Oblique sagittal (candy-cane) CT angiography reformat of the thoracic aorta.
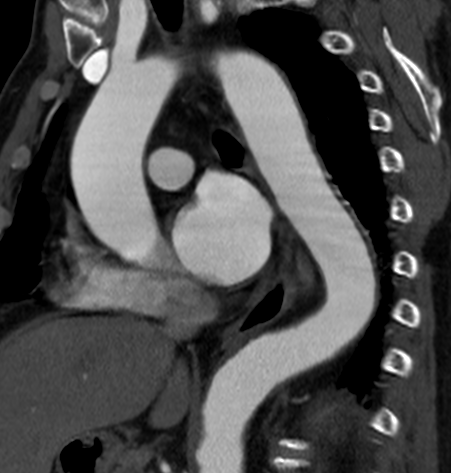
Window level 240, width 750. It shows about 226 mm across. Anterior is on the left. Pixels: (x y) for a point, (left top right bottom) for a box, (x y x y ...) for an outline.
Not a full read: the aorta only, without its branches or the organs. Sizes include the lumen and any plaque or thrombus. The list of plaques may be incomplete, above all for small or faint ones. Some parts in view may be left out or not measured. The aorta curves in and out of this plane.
Aorta:
Aorta from the ascending part to the arch (71 49 179 233): borderline in width in the ascending part, below aneurysm size; no dissection or stenosis, greatest width here about 36 mm.
Aorta from the arch to the descending thoracic part outline (233 47 254 52 288 80 307 138 369 244 378 299 365 328 342 353 299 373 258 404 241 437 241 472 200 472 195 452 203 436 204 388 219 359 238 342 312 312 326 291 316 260 265 191 242 129 217 91 222 82 210 62): wider than usual in the descending part, up to about 31 mm wide on this picture. Non-calcified plaque or thrombus: outline (246 339 247 343 237 353 230 356 222 366 215 367 229 349 233 349 238 342); (299 319); outline (344 204 351 208 358 221 357 224 362 229 361 232 344 208).
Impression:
Borderline calibre of the ascending aorta. Mild dilatation of the descending thoracic aorta. Non-calcified plaque or thrombus.